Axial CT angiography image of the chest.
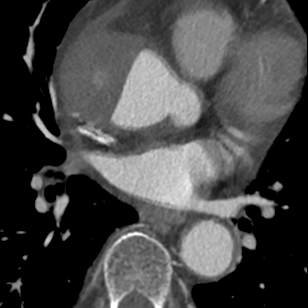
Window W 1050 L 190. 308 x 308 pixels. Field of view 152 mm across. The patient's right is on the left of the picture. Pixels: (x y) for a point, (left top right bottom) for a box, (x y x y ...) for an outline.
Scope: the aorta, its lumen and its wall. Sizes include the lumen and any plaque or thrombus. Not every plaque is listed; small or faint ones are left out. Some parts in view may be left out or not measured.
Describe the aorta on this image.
Proximal ascending aorta (62 33 198 127): dissected segment, measuring 71 by 42 mm. True lumen: outline (144 49 159 56 163 66 175 75 179 83 185 82 194 90 198 101 198 115 193 122 175 124 170 114 155 123 140 127 122 127 112 121 112 114 122 94 123 86 126 84 129 71 138 53), on the left side. Non-calcified wall material: outline (98 33 119 34 139 47 109 120 92 119 82 114 73 107 62 85 62 69 69 52 81 40), along the right wall.
Descending thoracic aorta (182 221 232 275): no aneurysm, dissection or stenosis, about 26 mm across. Contrast-filled lumen: about 400 HU.